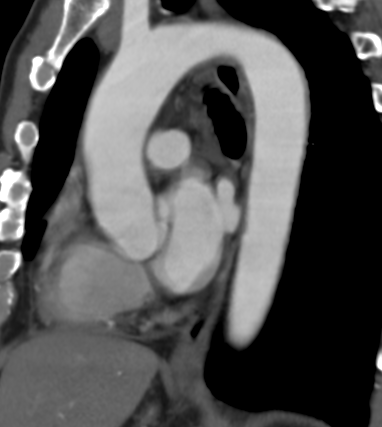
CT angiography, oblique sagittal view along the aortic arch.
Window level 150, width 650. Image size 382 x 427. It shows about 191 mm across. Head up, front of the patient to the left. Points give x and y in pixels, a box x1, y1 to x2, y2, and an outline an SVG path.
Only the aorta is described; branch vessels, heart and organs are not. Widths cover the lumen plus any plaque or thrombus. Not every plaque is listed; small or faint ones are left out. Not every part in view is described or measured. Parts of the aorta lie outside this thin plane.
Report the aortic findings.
Aorta from the ascending part to the descending thoracic part: outline M143 24L152 30L216 24L254 31L282 46L301 76L304 136L287 239L261 318L241 343L232 333V304L248 220L256 112L239 59L212 55L177 78L137 147L144 181H91L85 153L91 102L121 47L122 32Z
- finding: no dissection or stenosis seen; the true width is hard to judge on this cut
- size: up to about 32 mm wide on this picture